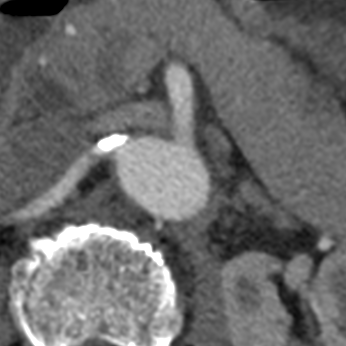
Transverse CT angiogram image through the abdomen.
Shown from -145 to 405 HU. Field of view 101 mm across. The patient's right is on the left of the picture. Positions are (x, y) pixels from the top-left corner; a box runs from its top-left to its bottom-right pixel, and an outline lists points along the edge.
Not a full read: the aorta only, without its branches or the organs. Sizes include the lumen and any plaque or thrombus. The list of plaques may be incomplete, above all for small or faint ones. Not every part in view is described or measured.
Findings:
Abdominal aorta (121, 138)-(207, 217): not aneurysmal, dissected or narrowed, about 21 mm wide, cut at a slant. Patent lumen: about 240 HU.
Summary:
No aneurysm, dissection or stenosis here.